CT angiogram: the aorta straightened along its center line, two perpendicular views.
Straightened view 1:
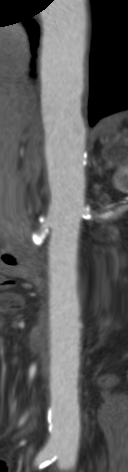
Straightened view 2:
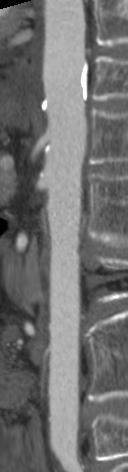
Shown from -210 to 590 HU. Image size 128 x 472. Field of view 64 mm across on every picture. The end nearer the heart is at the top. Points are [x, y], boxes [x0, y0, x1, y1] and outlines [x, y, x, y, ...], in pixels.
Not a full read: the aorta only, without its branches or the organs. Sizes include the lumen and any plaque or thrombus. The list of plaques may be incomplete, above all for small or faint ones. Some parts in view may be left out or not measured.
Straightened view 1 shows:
Aorta from the descending thoracic part to the abdominal part outline [54, 0, 84, 0, 86, 24, 83, 201, 89, 209, 78, 222, 76, 237, 75, 287, 82, 341, 78, 346, 79, 435, 73, 471, 49, 471, 51, 465, 35, 459, 50, 437, 46, 397, 51, 394, 51, 229, 43, 229, 50, 205, 44, 181, 40, 12]: single lumen, without aneurysm or stenosis, up to about 22 mm wide on this picture. Non-calcified plaque or thrombus: [46, 179]; [55, 468]; [83, 108]. Calcified plaque: [45, 463]; [49, 418]; [85, 155].
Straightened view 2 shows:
Aorta from the descending thoracic part to the abdominal part outline [45, 0, 81, 0, 84, 36, 88, 37, 88, 143, 80, 171, 84, 195, 79, 200, 77, 235, 77, 376, 81, 382, 76, 454, 82, 468, 75, 471, 54, 467, 47, 411, 52, 237, 45, 176, 38, 176, 46, 166, 43, 148, 47, 142, 39, 111]: single lumen, without aneurysm or stenosis, greatest width here about 23 mm. Non-calcified plaque or thrombus: [44, 117]; [58, 465]. Calcified plaque: [44, 105]; [47, 148]; [83, 83].
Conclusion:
No aneurysm, dissection or stenosis here. Atherosclerosis, with calcified and non-calcified wall material.